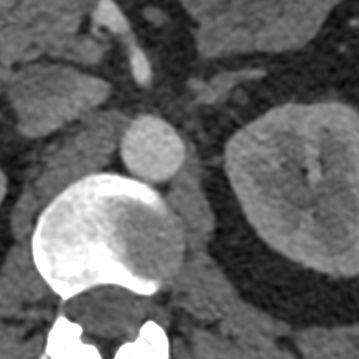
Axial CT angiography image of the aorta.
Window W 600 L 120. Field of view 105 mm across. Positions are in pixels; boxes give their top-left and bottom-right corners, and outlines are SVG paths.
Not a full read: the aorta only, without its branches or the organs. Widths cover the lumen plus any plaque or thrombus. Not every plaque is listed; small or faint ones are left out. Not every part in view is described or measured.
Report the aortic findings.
Aorta x1=123 y1=117 x2=184 y2=180: normal, measuring 19 by 18 mm.